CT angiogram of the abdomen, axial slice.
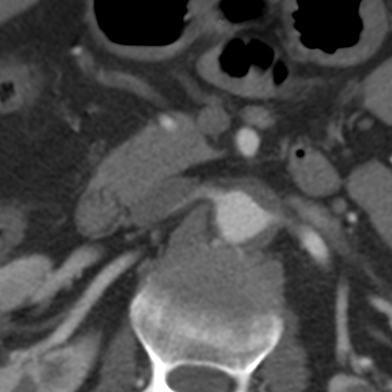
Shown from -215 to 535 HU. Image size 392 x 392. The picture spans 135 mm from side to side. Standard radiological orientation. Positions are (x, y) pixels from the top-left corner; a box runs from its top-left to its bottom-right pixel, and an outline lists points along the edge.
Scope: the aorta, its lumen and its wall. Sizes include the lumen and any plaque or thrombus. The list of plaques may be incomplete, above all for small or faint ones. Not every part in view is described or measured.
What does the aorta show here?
[{"segment": "abdominal aorta", "location": "outline (231, 178) (257, 178) (279, 198) (283, 206) (281, 231) (267, 245) (237, 247) (213, 227) (215, 192)", "finding": "non-enhancing thickening of the wall", "size": "26 x 23 mm", "lumen": "(239, 216), 45% of the cross-section", "wall thickening": "outline (231, 178) (257, 178) (279, 198) (283, 206) (281, 231) (267, 245) (239, 246) (241, 240) (261, 230) (274, 217) (241, 190) (220, 192) (219, 188), on the left side, near 50 HU"}]